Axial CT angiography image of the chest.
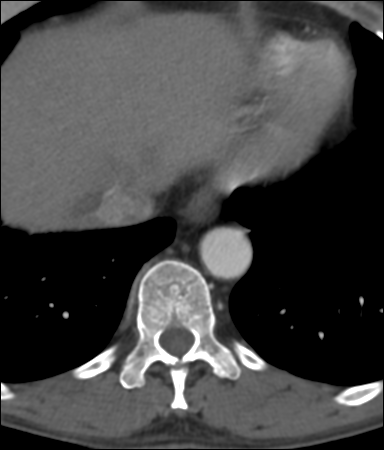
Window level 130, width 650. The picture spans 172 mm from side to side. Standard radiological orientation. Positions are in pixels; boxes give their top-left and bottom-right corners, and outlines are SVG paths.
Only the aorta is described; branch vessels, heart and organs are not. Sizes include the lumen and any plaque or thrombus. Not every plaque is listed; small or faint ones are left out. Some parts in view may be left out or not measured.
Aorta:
Descending thoracic aorta outline M216 230L239 231L248 243V263L237 275H215L203 259V241Z: no aneurysm, dissection or stenosis, 22 x 21 mm. Lumen: about 240 HU.
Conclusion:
No aneurysm, dissection or stenosis here.